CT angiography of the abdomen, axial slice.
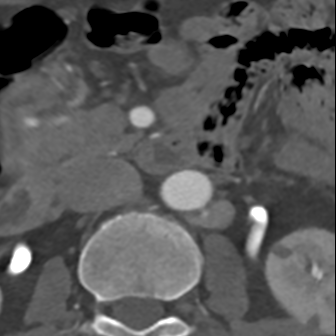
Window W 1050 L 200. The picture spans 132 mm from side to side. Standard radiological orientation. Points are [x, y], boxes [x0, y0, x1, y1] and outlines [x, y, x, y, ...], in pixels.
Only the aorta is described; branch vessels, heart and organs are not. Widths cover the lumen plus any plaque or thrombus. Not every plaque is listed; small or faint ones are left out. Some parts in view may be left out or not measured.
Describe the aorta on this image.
Abdominal aorta outline [180, 171, 198, 171, 209, 180, 211, 195, 202, 206, 181, 210, 173, 208, 162, 197, 164, 182]: not aneurysmal, dissected or narrowed, short axis about 16 mm (oblique cut).